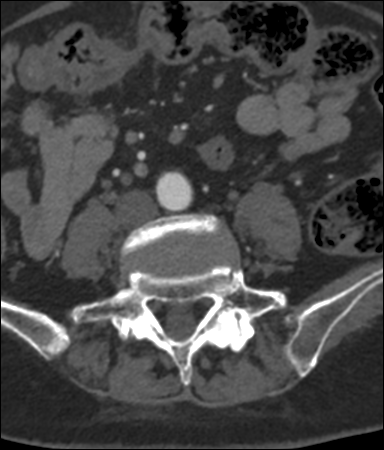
Transverse CT angiogram image through the abdomen.
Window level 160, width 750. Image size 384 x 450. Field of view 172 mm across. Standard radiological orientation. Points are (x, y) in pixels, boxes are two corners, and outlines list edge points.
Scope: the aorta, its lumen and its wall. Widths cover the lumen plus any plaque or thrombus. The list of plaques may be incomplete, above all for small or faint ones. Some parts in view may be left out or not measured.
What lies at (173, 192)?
Patent lumen of the abdominal aorta.
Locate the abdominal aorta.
(158, 174)-(188, 209).
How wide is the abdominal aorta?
Measuring 16 by 14 mm.
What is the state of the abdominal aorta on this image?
Single lumen, without aneurysm or stenosis.
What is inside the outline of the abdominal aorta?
Patent lumen: near 310 HU.